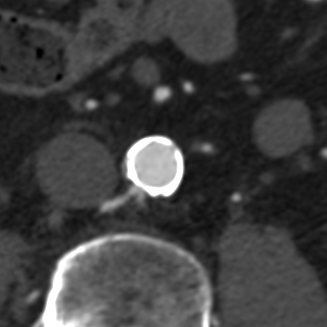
Transverse CT angiogram image through the abdomen.
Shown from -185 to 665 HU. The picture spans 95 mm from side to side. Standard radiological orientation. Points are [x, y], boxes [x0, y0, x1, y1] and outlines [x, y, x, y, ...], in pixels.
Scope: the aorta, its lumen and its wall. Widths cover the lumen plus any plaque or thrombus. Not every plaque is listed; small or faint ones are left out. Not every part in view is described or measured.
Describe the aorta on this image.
Abdominal aorta: [123, 136, 184, 197]
- finding: narrowed lumen (stenosis)
- size: about 18 mm across
- lumen: outline [155, 144, 172, 150, 175, 166, 165, 183, 151, 186, 141, 181, 136, 160, 142, 159, 143, 152], taking 40% of the vessel's area
- calcified plaque: [169, 190], nearly circumferential